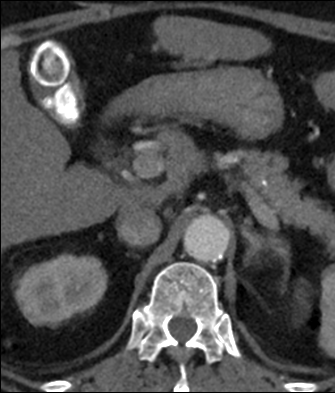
CT angiography of the aorta, axial slice.
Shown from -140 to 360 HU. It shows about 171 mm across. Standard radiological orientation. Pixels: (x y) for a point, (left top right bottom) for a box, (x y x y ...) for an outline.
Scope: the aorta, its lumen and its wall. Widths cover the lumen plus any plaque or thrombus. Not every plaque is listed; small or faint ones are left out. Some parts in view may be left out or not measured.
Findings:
Aorta (185 216 231 262): not aneurysmal, dissected or narrowed, diameter about 24 mm. Lumen: near 190 HU. Non-calcified wall material: (228 250), on the left posterior side, near 40 HU. Wall calcification: (220 256), along the left posterior wall.
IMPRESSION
No aneurysm, dissection or stenosis here. Atherosclerosis, with calcified and non-calcified wall material.